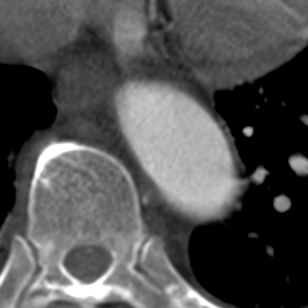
Transverse CT angiogram image through the chest.
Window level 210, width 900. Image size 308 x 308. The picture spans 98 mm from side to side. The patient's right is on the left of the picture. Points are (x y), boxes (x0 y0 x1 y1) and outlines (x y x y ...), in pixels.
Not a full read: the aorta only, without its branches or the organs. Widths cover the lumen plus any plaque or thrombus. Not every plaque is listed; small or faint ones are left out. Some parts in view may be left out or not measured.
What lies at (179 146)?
Patent lumen of the descending aorta.
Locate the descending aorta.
Outline (130 85 158 85 181 93 222 132 230 166 241 174 241 185 215 213 200 215 172 202 145 170 123 131 119 115 119 98).
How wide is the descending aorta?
Cut lengthwise, about 26 mm wide.
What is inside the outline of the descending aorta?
Patent lumen: about 400 HU.
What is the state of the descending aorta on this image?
Not aneurysmal, dissected or narrowed.